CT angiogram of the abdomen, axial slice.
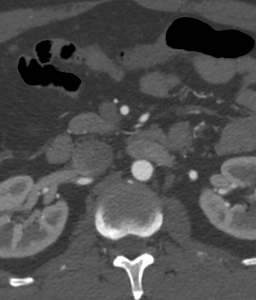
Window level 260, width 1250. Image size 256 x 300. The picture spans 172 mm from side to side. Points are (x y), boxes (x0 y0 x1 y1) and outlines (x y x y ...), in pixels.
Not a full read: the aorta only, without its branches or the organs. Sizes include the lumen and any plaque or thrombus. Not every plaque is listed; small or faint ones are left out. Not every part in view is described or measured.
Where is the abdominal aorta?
(132 160 152 180).
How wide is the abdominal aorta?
15 x 14 mm.
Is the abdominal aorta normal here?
Unremarkable.
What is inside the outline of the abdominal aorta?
Lumen: about 580 HU.